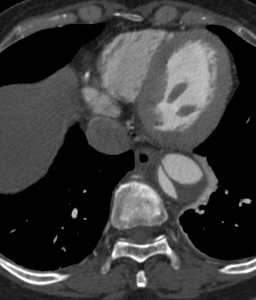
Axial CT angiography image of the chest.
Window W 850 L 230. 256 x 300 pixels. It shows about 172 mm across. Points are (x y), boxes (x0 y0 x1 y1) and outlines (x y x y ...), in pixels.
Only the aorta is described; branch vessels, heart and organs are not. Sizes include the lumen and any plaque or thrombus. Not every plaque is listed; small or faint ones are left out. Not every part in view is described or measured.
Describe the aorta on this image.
[{"segment": "descending thoracic aorta", "location": "(158 154 207 201)", "finding": "dissection, with two lumens", "size": "about 28 mm wide, cut at a slant", "true lumen": "outline (160 166 165 176 171 182 176 197 167 193 161 186 158 175), along the right wall", "false lumen": "outline (170 154 181 155 193 161 199 168 201 175 199 179 195 182 181 183 169 176 164 168 162 160), along the anterior wall, near 350 HU", "non-calcified wall material": "(196 188), on the left posterior side, near 40 HU"}]